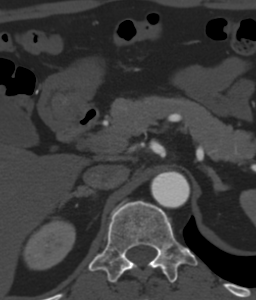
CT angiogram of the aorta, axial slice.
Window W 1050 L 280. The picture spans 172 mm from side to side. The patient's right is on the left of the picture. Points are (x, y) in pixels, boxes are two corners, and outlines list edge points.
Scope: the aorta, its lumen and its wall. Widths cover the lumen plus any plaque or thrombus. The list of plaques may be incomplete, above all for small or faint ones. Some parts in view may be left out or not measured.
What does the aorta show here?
Aorta outline (165, 172) (176, 172) (180, 174) (188, 185) (188, 195) (186, 199) (177, 206) (165, 206) (161, 204) (152, 193) (153, 180) (159, 174): not aneurysmal, dissected or narrowed, about 24 mm across.